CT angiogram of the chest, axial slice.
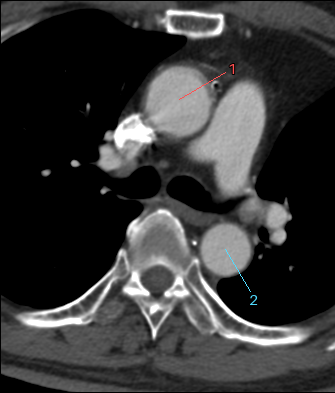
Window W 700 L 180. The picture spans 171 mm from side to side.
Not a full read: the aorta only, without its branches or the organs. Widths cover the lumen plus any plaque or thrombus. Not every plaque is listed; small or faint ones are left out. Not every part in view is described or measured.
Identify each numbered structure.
1. Patent lumen of the ascending aorta.
2. Patent lumen of the descending thoracic aorta.
No aneurysm, dissection or stenosis here.